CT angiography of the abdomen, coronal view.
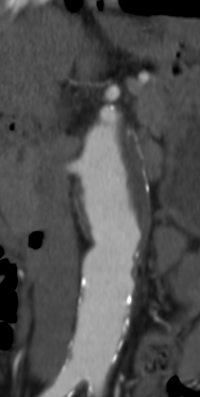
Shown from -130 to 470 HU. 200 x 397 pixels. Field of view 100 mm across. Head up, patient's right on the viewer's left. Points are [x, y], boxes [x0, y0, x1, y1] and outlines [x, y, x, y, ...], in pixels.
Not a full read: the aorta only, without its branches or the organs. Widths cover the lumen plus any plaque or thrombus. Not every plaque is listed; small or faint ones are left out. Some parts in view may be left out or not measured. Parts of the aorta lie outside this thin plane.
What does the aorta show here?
Abdominal aorta outline [104, 107, 114, 108, 115, 126, 129, 127, 142, 146, 140, 156, 148, 157, 142, 166, 150, 190, 150, 220, 144, 246, 135, 255, 136, 269, 132, 261, 96, 244, 92, 247, 95, 254, 88, 251, 90, 244, 78, 218, 74, 180, 85, 137, 101, 123]: aneurysmal dilatation, greatest width here about 36 mm. Patent lumen: outline [104, 107, 112, 107, 116, 115, 115, 139, 126, 176, 124, 185, 128, 205, 140, 234, 137, 254, 132, 255, 131, 261, 97, 246, 77, 171, 86, 138, 93, 127, 101, 123], about 250 HU. Non-calcified wall material: [83, 217]; [133, 168].
Abdominal aorta outline [96, 245, 132, 262, 136, 270, 137, 279, 132, 280, 136, 291, 131, 292, 134, 303, 128, 308, 130, 328, 108, 369, 68, 369, 64, 362, 69, 356, 66, 348, 74, 339, 78, 285, 85, 257, 90, 250, 96, 254]: mild dilatation, greatest width here about 26 mm. Non-calcified wall material: [134, 274], near 70 HU. Calcified plaque: [129, 300].